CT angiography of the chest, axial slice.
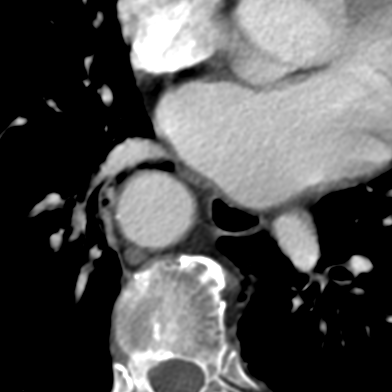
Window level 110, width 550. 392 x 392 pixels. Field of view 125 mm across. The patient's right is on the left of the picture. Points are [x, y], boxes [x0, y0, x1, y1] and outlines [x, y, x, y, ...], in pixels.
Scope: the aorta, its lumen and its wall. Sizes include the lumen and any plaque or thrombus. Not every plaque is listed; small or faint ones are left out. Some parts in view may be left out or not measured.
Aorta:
Descending aorta [116, 171, 193, 246]: not aneurysmal, dissected or narrowed, 24 x 24 mm.
IMPRESSION
No aneurysm, dissection or stenosis here.